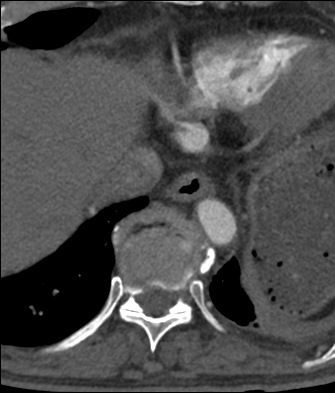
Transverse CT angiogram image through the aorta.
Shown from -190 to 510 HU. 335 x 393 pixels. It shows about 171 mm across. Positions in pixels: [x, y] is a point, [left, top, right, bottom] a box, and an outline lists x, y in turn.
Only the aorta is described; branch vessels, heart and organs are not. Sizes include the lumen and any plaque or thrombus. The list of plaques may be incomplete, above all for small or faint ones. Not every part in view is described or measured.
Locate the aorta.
[198, 200, 235, 243].
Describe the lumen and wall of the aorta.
Patent lumen: about 260 HU.
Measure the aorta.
About 16 mm wide, cut at a slant.
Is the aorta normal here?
Not aneurysmal, dissected or narrowed.